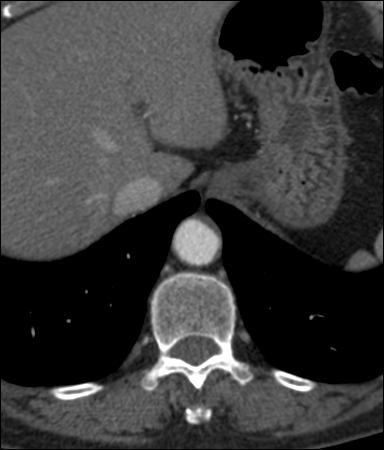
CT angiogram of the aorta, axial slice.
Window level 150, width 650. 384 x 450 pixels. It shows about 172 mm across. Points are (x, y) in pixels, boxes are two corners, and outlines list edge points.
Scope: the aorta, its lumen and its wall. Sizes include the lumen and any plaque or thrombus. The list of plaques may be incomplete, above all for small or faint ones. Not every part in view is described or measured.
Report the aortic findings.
Aorta: (176, 218)-(222, 263)
- finding: no aneurysm, dissection or stenosis
- size: 22 x 20 mm
- non-calcified plaque or thrombus: (208, 223), on the left anterior side